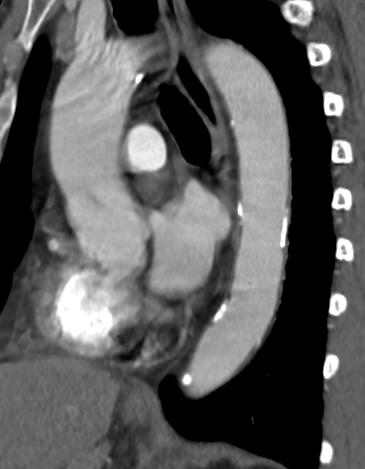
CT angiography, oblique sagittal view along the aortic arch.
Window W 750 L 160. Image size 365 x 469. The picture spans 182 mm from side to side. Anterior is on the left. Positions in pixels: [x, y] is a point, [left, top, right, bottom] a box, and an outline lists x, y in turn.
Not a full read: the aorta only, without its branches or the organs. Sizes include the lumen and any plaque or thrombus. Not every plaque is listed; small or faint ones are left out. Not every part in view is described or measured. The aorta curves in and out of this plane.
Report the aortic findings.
Ascending aorta [51, 38, 148, 239]: no dissection or stenosis seen; the true width is hard to judge on this cut, greatest width here about 34 mm. Wall calcification: [138, 78]; [140, 74].
Descending aorta outline [221, 45, 249, 55, 277, 95, 289, 213, 279, 298, 260, 344, 221, 382, 199, 392, 181, 381, 229, 296, 243, 230, 235, 214, 241, 196, 238, 140, 206, 59]: no aneurysm, dissection or stenosis, up to about 26 mm wide on this picture. Wall calcification: [186, 379]; [223, 307]; [240, 211]; [283, 237].